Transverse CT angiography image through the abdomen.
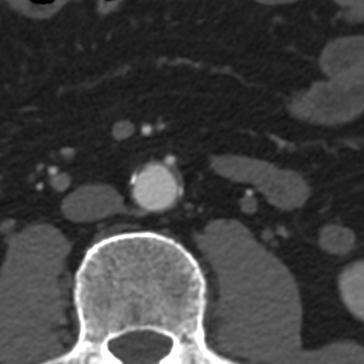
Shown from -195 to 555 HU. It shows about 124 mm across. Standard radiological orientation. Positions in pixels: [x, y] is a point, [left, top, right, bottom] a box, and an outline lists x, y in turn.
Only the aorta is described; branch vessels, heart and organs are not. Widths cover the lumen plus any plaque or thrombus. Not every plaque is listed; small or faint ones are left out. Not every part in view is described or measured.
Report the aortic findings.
Abdominal aorta outline [152, 160, 172, 164, 184, 180, 180, 200, 164, 212, 144, 208, 132, 192, 132, 174]: no aneurysm, dissection or stenosis, 18 x 18 mm. Lumen: outline [150, 166, 162, 166, 176, 186, 172, 200, 158, 208, 144, 206, 134, 194, 138, 175], about 290 HU. Non-calcified wall material: [177, 178], on the left anterior side, about 50 HU. Calcified plaque: [133, 180], along the right wall.